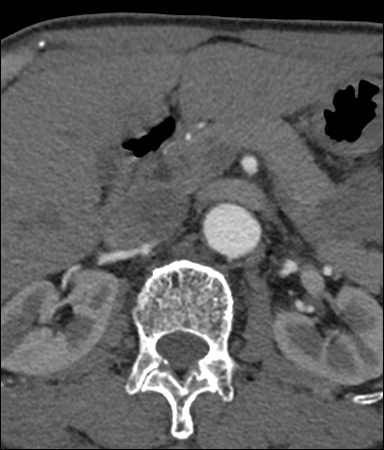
Axial CT angiography image of the abdomen.
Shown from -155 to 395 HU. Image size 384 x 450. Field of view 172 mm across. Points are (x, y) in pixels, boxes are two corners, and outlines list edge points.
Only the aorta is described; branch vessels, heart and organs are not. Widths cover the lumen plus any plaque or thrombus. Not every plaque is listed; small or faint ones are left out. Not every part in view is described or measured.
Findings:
Abdominal aorta (204, 204)-(257, 257): single lumen, without aneurysm or stenosis, measuring 25 by 22 mm.
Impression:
No aneurysm, dissection or stenosis here.